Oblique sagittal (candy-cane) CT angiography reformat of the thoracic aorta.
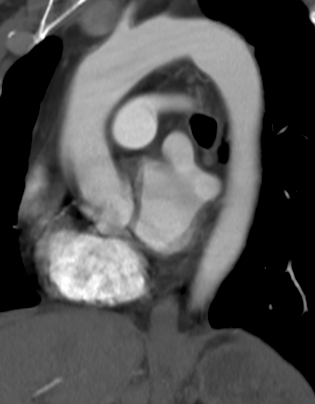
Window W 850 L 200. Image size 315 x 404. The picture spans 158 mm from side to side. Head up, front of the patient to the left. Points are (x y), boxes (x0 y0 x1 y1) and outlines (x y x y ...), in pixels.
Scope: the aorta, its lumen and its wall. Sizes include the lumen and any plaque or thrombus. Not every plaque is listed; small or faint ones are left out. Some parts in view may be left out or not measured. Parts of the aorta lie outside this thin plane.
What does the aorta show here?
Aorta from the ascending part to the descending thoracic part outline (161 15 209 20 231 30 255 50 259 78 255 185 246 229 233 261 200 299 204 251 226 206 232 168 232 120 209 74 189 56 151 69 104 122 113 171 62 168 61 127 70 116 79 65 115 32): not aneurysmal, dissected or narrowed, cut off-center by this plane.